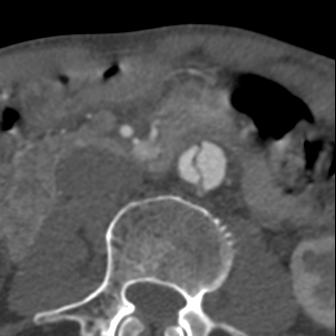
Axial CT angiogram image of the abdomen.
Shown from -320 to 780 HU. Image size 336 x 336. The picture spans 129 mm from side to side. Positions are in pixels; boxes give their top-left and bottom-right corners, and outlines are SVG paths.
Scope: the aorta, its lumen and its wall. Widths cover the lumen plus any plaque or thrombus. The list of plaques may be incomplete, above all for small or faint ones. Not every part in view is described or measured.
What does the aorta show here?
Abdominal aorta x1=178 y1=142 x2=225 y2=188: dissected, with a true and a false lumen, diameter about 18 mm. True lumen: (x=189, y=171), on the right side. False lumen: outline M202 142L214 143L225 157L224 177L213 188H205L197 162Z, along the left wall, near 420 HU.